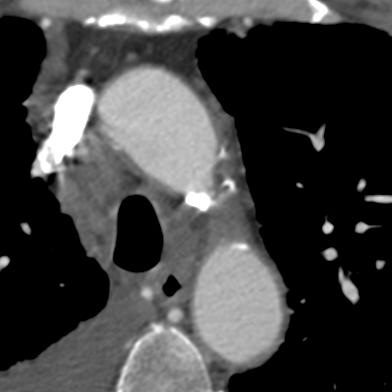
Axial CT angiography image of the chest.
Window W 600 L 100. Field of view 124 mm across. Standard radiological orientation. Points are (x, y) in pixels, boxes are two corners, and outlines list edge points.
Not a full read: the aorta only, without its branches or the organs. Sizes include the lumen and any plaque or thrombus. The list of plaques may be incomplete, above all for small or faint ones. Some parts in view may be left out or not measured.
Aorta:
Ascending aorta outline (135, 70) (159, 70) (176, 78) (204, 108) (214, 142) (219, 147) (219, 157) (212, 163) (210, 174) (221, 182) (221, 191) (210, 210) (189, 204) (176, 189) (146, 172) (127, 151) (117, 151) (112, 146) (112, 138) (104, 130) (99, 100) (119, 78): no aneurysm, dissection or stenosis, cut lengthwise, about 27 mm wide. Patent lumen: about 240 HU. Calcified plaque: (196, 201).
Descending aorta outline (232, 241) (244, 241) (265, 268) (278, 294) (280, 311) (278, 330) (271, 341) (244, 360) (231, 360) (213, 349) (203, 339) (194, 313) (203, 266) (220, 247): no aneurysm, dissection or stenosis, about 27 mm wide, cut at a slant. Patent lumen: near 210 HU. Calcified plaque: (242, 246), along the anterior wall.
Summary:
No aneurysm, dissection or stenosis here. Atherosclerosis, with calcified plaque.